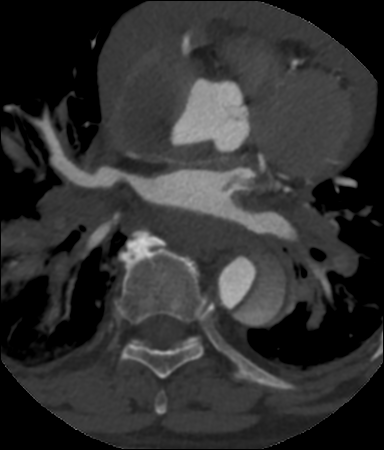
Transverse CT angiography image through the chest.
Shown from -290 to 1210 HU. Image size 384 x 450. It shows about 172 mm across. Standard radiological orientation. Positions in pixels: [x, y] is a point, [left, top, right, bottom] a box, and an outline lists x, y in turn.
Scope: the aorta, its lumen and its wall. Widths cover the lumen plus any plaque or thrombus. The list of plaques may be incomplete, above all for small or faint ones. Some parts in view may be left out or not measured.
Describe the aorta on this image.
Ascending aorta outline [161, 60, 183, 63, 214, 83, 233, 81, 239, 87, 242, 101, 248, 108, 249, 131, 245, 140, 236, 149, 221, 152, 206, 144, 179, 161, 160, 162, 138, 155, 126, 144, 117, 129, 114, 116, 117, 93, 132, 72, 147, 63]: dissection, measuring 62 by 44 mm. True lumen: outline [198, 78, 214, 83, 233, 81, 239, 87, 242, 102, 248, 108, 249, 131, 245, 140, 236, 149, 221, 152, 215, 148, 212, 140, 177, 146, 171, 143, 174, 123, 185, 108, 191, 84], on the left side. False lumen: outline [161, 60, 183, 63, 200, 74, 200, 77, 189, 85, 183, 109, 171, 127, 169, 139, 174, 147, 199, 143, 203, 143, 203, 146, 179, 161, 152, 161, 138, 155, 122, 139, 114, 116, 117, 93, 126, 78, 141, 66], along the right wall, near 40 HU.
Descending thoracic aorta outline [255, 254, 272, 255, 282, 264, 287, 273, 287, 297, 268, 321, 249, 324, 239, 320, 221, 302, 218, 279, 221, 271, 232, 260]: dissected, with a true and a false lumen, diameter about 32 mm. True lumen: outline [237, 257, 245, 257, 252, 262, 255, 277, 243, 298, 233, 308, 227, 308, 219, 297, 218, 279, 221, 271], on the right side. False lumen: [269, 291], along the left wall, about 240 HU.
The ascending aorta is involved: Stanford type A.